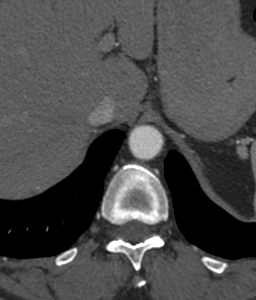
Axial CT angiogram image of the aorta.
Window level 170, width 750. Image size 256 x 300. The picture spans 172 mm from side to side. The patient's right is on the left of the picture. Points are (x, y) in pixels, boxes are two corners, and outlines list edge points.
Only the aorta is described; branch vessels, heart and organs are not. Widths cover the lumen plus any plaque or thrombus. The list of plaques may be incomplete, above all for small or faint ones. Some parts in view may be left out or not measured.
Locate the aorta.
Outline (140, 126) (149, 126) (155, 129) (161, 136) (160, 148) (149, 158) (136, 156) (130, 146) (131, 133).
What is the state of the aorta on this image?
Single lumen, without aneurysm or stenosis.
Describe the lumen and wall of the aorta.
Lumen: about 320 HU.
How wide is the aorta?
About 22 mm across.